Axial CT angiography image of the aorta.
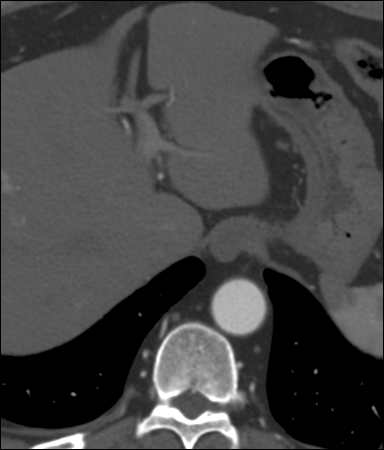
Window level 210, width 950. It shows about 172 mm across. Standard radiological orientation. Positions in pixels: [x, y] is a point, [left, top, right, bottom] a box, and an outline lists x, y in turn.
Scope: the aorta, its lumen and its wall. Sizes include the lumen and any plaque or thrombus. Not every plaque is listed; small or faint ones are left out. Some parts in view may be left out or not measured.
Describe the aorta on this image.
[{"segment": "aorta", "location": "[212, 279, 264, 333]", "finding": "no aneurysm, dissection or stenosis", "size": "25 x 24 mm"}]